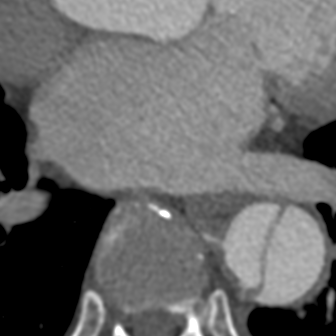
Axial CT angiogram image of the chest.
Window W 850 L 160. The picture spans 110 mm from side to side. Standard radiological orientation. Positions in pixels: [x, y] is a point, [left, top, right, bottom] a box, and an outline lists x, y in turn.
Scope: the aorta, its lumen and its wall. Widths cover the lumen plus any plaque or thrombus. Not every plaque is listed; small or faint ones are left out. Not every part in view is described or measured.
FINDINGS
Descending thoracic aorta [225, 204, 322, 303]: dissection, with two lumens, measuring 34 by 32 mm. True lumen: [246, 240], on the right side, near 310 HU. False lumen: [294, 257], on the left side, near 300 HU.
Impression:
Dissection of the descending thoracic aorta.